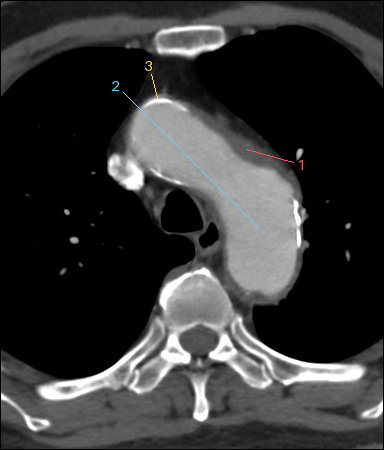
CT angiogram of the upper chest, axial slice.
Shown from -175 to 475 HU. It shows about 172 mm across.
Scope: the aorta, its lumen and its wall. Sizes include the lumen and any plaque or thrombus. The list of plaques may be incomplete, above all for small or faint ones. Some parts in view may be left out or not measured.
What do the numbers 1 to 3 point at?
1. Non-calcified wall material in the aortic arch.
2. Contrast-filled lumen of the aortic arch.
3. Wall calcification in the aortic arch.
Mild dilatation of the aortic arch. Atherosclerosis, with calcified and non-calcified wall material.